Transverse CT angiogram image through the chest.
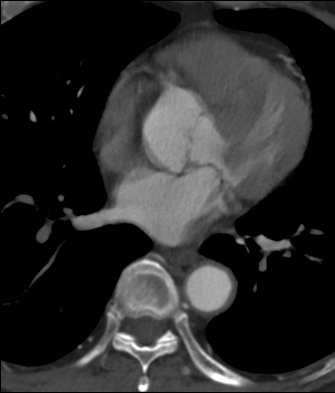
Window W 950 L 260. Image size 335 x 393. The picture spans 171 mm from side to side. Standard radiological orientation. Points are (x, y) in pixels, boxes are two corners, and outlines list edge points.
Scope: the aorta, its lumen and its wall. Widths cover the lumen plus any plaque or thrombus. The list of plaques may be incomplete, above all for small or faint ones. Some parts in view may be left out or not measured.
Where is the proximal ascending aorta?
(143, 86)-(223, 167).
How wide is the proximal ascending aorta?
43 x 37 mm.
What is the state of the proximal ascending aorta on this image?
Wider than usual; no dissection or stenosis.
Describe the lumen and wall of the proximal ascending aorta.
Contrast-filled lumen: about 350 HU.
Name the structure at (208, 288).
Contrast-filled lumen of the descending aorta.
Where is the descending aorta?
(186, 266)-(231, 311).
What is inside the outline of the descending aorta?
Contrast-filled lumen: near 400 HU.
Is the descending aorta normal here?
Not aneurysmal, dissected or narrowed.
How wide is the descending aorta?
Diameter about 23 mm.